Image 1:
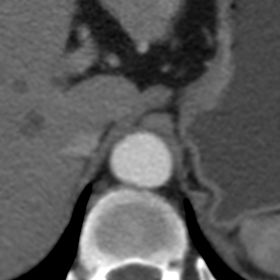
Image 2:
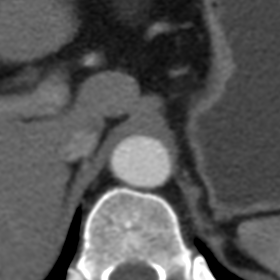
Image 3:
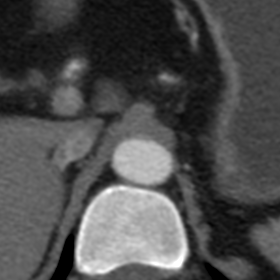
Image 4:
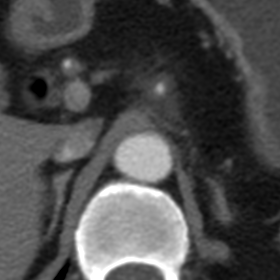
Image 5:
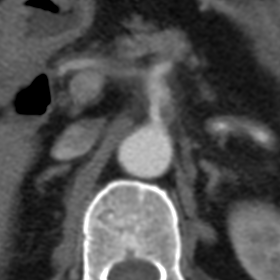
CT angiography of the aorta, axial stack going downward.
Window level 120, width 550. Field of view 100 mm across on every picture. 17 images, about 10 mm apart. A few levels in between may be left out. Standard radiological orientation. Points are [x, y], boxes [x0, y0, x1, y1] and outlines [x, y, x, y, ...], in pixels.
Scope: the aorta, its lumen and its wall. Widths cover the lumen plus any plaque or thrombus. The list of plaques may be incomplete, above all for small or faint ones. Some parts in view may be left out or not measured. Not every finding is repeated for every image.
Image 5. Abdominal aorta outline [142, 127, 156, 127, 169, 138, 169, 161, 151, 177, 133, 175, 119, 161, 119, 146]: not aneurysmal, dissected or narrowed, about 18 mm across.
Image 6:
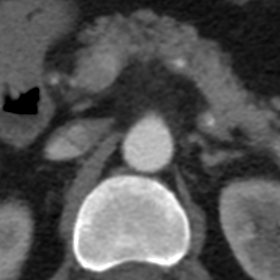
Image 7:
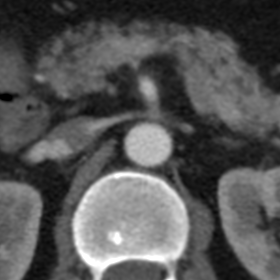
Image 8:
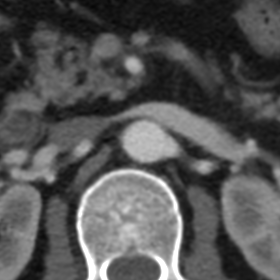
Image 6. Abdominal aorta outline [142, 121, 163, 127, 171, 139, 171, 154, 152, 171, 137, 169, 125, 157, 125, 140]: no aneurysm, dissection or stenosis, 18 x 16 mm.
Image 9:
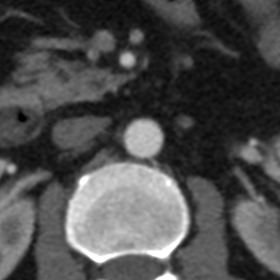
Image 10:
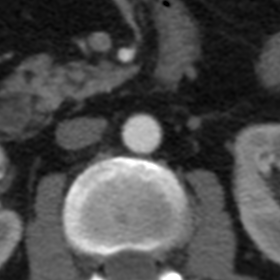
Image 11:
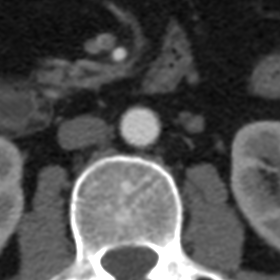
Image 11. Abdominal aorta outline [131, 110, 146, 110, 156, 120, 156, 135, 144, 145, 131, 143, 123, 135, 123, 120]: not aneurysmal, dissected or narrowed, about 13 mm across.
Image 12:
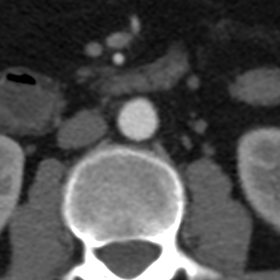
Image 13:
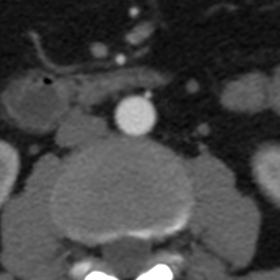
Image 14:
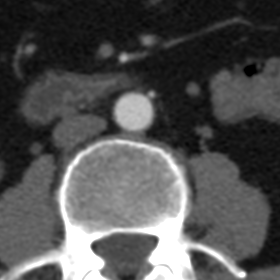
Image 12. Abdominal aorta outline [134, 101, 145, 101, 154, 112, 154, 127, 146, 137, 131, 137, 121, 129, 119, 116]: single lumen, without aneurysm or stenosis, diameter about 13 mm.
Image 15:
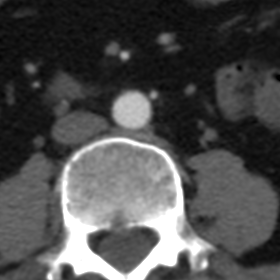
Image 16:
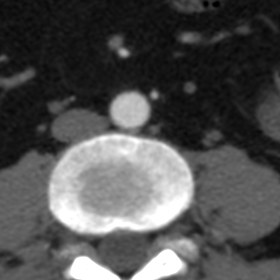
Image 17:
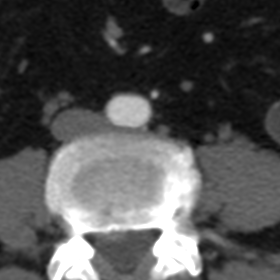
Image 16. Abdominal aorta outline [125, 93, 139, 95, 147, 105, 145, 118, 135, 126, 120, 124, 112, 114, 112, 106]: no aneurysm, dissection or stenosis, 13 x 12 mm.
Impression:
No aneurysm, dissection or stenosis on these images.